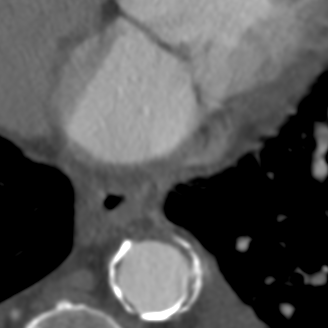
Transverse CT angiography image through the aorta.
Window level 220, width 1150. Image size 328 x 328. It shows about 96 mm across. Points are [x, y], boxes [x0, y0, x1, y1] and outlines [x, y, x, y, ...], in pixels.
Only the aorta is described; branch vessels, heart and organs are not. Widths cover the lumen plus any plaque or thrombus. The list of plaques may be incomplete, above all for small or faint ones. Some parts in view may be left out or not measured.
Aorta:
Aorta [109, 234, 202, 321]: wall thickened by plaque or thrombus, with at most mild narrowing of the lumen, 28 x 26 mm. Patent lumen: [152, 274], taking 55% of the vessel's area, near 420 HU. Calcified plaque: [125, 247], along the right wall; [161, 315], along the left posterior wall.
Summary:
Wall thickening (plaque or thrombus) of the aorta. Aortic wall calcification.